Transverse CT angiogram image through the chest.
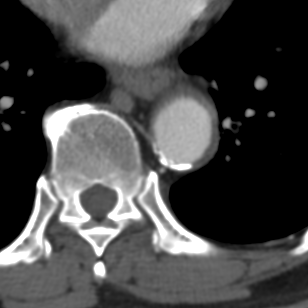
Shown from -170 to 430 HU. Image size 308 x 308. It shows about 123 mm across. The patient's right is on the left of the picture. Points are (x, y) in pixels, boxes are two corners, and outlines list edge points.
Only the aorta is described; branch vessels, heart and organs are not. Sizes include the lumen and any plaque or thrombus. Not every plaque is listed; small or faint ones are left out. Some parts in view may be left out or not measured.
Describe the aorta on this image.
Descending thoracic aorta outline (175, 98) (200, 101) (209, 108) (216, 122) (216, 142) (212, 151) (189, 169) (176, 169) (163, 164) (151, 147) (153, 116) (161, 105): single lumen, without aneurysm or stenosis, 29 x 26 mm. Patent lumen: (183, 130), near 240 HU. Non-calcified wall material: outline (211, 115) (216, 122) (216, 142) (209, 155) (194, 164) (210, 142), on the left side. Calcified plaque: (181, 167), along the right posterior wall.